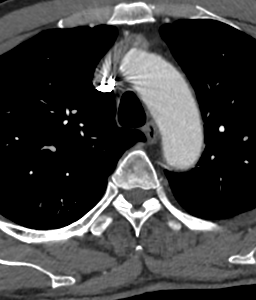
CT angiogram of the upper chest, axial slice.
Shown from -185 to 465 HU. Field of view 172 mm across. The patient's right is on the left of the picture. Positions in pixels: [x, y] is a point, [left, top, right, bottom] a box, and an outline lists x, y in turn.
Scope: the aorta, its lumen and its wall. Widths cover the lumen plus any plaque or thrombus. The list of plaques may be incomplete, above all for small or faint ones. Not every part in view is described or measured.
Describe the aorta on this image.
Aortic arch outline [131, 49, 158, 56, 168, 63, 186, 84, 197, 110, 201, 132, 201, 143, 198, 155, 189, 165, 178, 167, 167, 161, 163, 148, 162, 134, 151, 110, 143, 100, 142, 95, 119, 70, 119, 65]: no aneurysm, dissection or stenosis, cut lengthwise, about 29 mm wide. Contrast-filled lumen: near 280 HU. Calcified plaque: [121, 67].